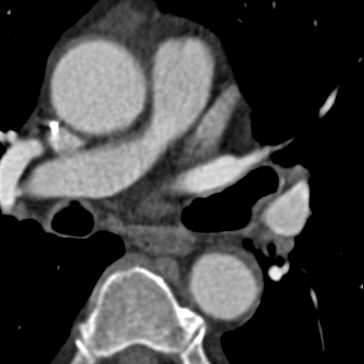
Axial CT angiogram image of the chest.
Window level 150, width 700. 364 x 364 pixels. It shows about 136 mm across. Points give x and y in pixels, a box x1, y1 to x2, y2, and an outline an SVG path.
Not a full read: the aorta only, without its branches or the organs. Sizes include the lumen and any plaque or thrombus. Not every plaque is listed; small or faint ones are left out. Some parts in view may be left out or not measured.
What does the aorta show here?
Ascending aorta x1=52 y1=41 x2=144 y2=131: borderline in width, below aneurysm size; no dissection or stenosis, 35 x 34 mm. Patent lumen: about 290 HU.
Descending thoracic aorta x1=192 y1=245 x2=259 y2=318: not aneurysmal, dissected or narrowed, diameter about 26 mm. Patent lumen: about 270 HU. Non-calcified wall material: outline M221 245H235L255 262L259 269L258 285L241 261L232 255L209 252Z, along the left anterior wall, near 30 HU.